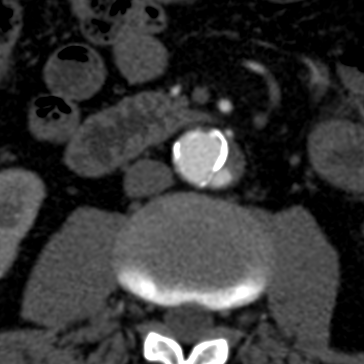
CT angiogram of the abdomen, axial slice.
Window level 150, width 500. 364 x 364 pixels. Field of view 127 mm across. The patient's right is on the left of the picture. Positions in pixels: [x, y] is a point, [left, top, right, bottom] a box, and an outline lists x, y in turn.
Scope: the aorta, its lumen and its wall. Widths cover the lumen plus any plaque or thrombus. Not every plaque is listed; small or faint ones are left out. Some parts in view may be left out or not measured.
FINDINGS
Abdominal aorta [174, 127, 242, 185]: dissected, with a true and a false lumen, measuring 25 by 20 mm. True lumen: [199, 152], on the right side, near 260 HU. False lumen: [223, 177], on the left posterior side, about 240 HU. Non-calcified wall material: outline [230, 144, 242, 155, 242, 169, 235, 178, 224, 168], along the left wall. Calcified plaque: [176, 147], on the right side; [221, 159], along the left wall.
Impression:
Dissection of the abdominal aorta. Calcified plaque.